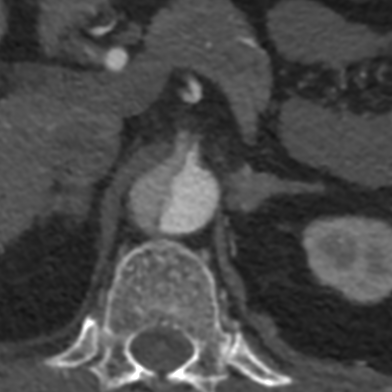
Transverse CT angiography image through the abdomen.
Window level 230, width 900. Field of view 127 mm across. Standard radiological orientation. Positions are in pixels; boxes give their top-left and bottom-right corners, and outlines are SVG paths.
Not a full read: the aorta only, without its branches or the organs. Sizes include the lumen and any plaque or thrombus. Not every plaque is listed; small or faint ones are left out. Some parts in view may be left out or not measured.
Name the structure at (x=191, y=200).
True lumen of the abdominal aorta.
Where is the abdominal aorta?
x1=132 y1=165 x2=218 y2=234.
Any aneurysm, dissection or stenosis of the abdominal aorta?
Dissected, with a true and a false lumen.
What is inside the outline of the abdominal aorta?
True lumen: (x=191, y=200), along the left wall, about 370 HU. False lumen: (x=146, y=200), on the right side, near 220 HU.
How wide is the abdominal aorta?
Measuring 28 by 22 mm.